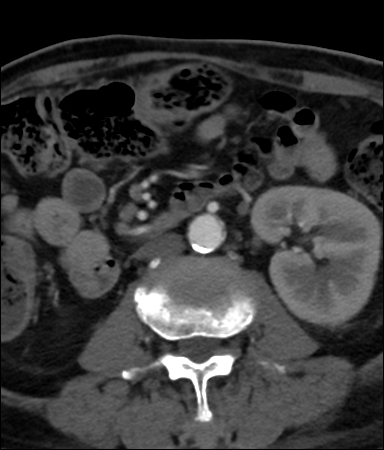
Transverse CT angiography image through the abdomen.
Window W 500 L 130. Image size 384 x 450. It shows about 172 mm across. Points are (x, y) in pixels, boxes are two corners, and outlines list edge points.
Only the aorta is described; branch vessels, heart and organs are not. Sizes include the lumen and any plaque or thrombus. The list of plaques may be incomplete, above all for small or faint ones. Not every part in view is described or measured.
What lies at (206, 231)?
Patent lumen of the abdominal aorta.
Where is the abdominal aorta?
(189, 215)-(224, 252).
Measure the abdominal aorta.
Measuring 18 by 16 mm.
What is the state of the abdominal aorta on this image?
Not aneurysmal, dissected or narrowed.
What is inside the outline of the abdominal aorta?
Patent lumen: near 230 HU. Wall calcification: (203, 250), on the right posterior side.